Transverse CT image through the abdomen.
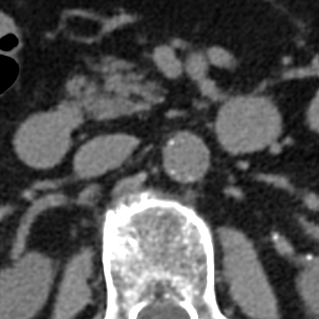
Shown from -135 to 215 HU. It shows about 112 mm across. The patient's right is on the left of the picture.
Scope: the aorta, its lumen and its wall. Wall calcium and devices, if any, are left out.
In view: abdominal aorta.
Impression:
This is an unenhanced scan. Attenuation in the aorta is near 40 HU. No significant aortic disease.